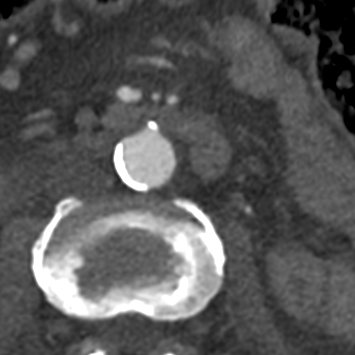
Transverse CT angiogram image through the abdomen.
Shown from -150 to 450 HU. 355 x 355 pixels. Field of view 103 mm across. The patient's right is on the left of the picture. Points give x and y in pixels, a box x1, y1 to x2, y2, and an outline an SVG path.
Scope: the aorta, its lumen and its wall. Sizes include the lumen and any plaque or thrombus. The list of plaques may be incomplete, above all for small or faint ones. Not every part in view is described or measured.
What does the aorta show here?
Abdominal aorta x1=113 y1=124 x2=178 y2=194: no aneurysm, dissection or stenosis, measuring 20 by 19 mm. Contrast-filled lumen: (x=150, y=159), about 280 HU. Wall calcification: (x=120, y=168), along the right posterior wall; (x=152, y=125), along the anterior wall.